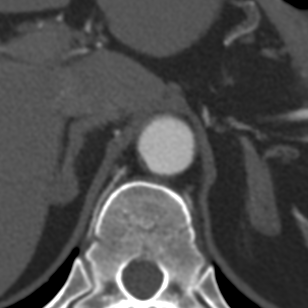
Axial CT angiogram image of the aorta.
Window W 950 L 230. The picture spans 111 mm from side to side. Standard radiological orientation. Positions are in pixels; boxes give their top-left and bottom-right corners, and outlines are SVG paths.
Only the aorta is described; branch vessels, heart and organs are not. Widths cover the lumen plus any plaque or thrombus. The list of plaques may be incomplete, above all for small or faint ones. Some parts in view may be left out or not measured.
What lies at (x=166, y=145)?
Lumen of the aorta.
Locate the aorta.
x1=137 y1=117 x2=194 y2=174.
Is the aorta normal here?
Not aneurysmal, dissected or narrowed.
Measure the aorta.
Measuring 21 by 20 mm.
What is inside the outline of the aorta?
Lumen: near 390 HU.